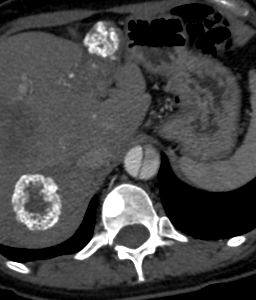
CT angiogram of the aorta, axial slice.
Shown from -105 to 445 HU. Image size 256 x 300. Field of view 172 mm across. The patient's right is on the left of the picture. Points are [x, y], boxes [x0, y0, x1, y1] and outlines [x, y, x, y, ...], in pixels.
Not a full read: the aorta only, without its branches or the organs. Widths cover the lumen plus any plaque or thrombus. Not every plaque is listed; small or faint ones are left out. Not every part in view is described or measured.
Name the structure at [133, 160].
True lumen of the aorta.
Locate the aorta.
[125, 146, 158, 177].
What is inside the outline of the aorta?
True lumen: outline [136, 146, 141, 147, 142, 155, 140, 157, 141, 164, 138, 168, 139, 170, 134, 176, 126, 169, 125, 157, 127, 153], on the right side. False lumen: outline [146, 147, 151, 147, 154, 150, 158, 157, 158, 163, 155, 171, 150, 176, 140, 177, 141, 169, 146, 158], along the left wall, about 210 HU.
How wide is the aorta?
23 x 21 mm.
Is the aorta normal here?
Dissection, with two lumens.